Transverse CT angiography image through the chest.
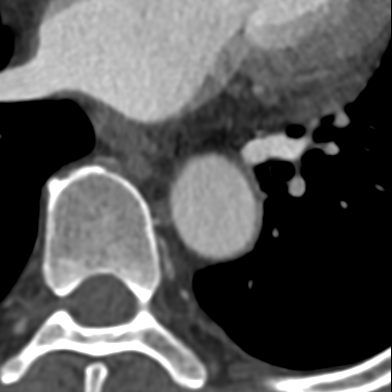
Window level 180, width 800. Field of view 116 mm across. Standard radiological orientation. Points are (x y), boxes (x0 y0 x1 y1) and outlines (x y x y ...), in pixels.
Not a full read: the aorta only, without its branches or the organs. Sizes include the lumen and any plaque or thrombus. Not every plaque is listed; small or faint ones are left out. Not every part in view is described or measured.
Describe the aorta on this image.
[{"segment": "descending thoracic aorta", "location": "outline (202 160 237 164 260 187 260 205 253 217 251 235 227 254 205 254 196 249 182 235 173 215 177 183 195 162)", "finding": "single lumen, without aneurysm or stenosis", "size": "28 x 26 mm", "patent lumen": "near 290 HU", "non-calcified plaque or thrombus": "(253 185), on the left anterior side, about 80 HU"}]